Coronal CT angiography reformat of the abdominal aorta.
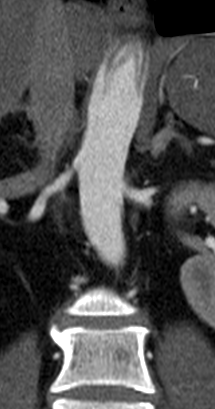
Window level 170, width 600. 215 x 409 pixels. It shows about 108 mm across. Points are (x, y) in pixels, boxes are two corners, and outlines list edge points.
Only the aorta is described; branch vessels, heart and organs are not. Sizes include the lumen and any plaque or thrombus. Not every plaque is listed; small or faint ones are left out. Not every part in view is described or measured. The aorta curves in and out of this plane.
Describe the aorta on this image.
Aorta from the diaphragm to the abdominal part outline (124, 45) (139, 45) (146, 63) (140, 112) (123, 168) (125, 184) (141, 194) (126, 197) (121, 206) (123, 256) (120, 262) (112, 264) (94, 247) (85, 230) (73, 162) (85, 136) (89, 100) (98, 69) (108, 53) (116, 53): part of a dissection that this cut does not show well, greatest width here about 26 mm. True lumen: (124, 51); (139, 57). False lumen: (102, 163), about 300 HU.